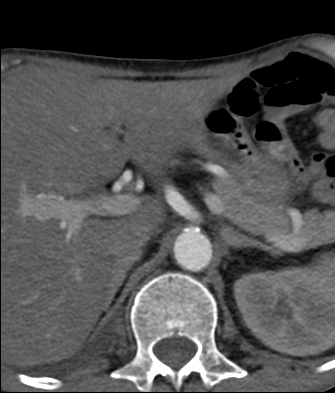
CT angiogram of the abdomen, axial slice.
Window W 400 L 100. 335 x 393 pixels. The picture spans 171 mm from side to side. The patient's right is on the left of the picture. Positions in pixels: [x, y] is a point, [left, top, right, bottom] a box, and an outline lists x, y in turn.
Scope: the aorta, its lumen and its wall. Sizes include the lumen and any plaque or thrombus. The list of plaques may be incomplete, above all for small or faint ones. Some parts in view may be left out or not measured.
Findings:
Abdominal aorta [176, 232, 211, 269]: not aneurysmal, dissected or narrowed, about 19 mm across.
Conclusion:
No aneurysm, dissection or stenosis here.